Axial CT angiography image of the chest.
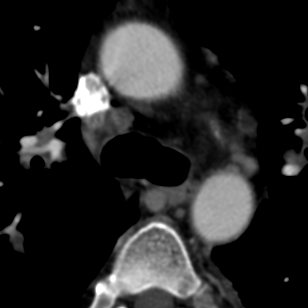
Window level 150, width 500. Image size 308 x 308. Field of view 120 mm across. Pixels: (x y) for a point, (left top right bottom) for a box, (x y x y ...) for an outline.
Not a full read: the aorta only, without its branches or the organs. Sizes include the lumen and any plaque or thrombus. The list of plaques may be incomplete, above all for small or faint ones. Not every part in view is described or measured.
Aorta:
Ascending aorta outline (125 24 149 26 170 43 177 59 177 71 172 84 162 92 132 95 122 92 104 76 101 66 104 40 111 31): not aneurysmal, dissected or narrowed, measuring 31 by 28 mm.
Descending aorta outline (218 178 234 178 245 187 249 193 249 213 244 225 235 234 221 241 207 241 195 227 193 208 198 194): no aneurysm, dissection or stenosis, measuring 26 by 21 mm.
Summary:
No aneurysm, dissection or stenosis here.